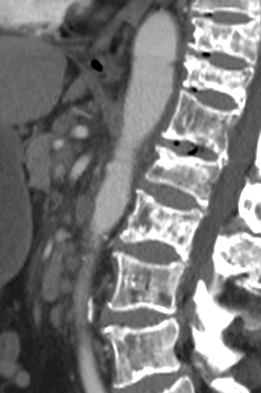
Sagittal CT angiography reformat of the abdominal aorta.
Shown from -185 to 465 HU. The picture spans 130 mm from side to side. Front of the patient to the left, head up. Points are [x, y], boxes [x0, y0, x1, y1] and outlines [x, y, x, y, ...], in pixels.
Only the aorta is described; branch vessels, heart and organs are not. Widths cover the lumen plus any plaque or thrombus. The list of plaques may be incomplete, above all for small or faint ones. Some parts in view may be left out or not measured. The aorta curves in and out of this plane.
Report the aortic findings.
Aorta from the descending thoracic part to the abdominal part: outline [159, 13, 176, 25, 171, 91, 159, 118, 132, 148, 127, 201, 108, 228, 111, 231, 101, 246, 100, 259, 81, 259, 86, 218, 97, 206, 107, 166, 117, 159, 124, 136, 125, 103, 140, 25]
- finding: single lumen, without aneurysm or stenosis
- size: greatest width here about 20 mm
- non-calcified plaque or thrombus: [91, 247], about 70 HU